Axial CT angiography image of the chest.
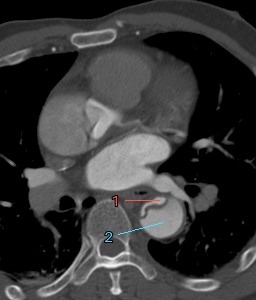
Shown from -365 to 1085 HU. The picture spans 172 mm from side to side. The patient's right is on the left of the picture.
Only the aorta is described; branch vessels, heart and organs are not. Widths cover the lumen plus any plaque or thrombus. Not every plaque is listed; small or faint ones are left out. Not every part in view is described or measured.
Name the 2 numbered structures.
1. True lumen of the descending aorta.
2. False lumen of the descending aorta.
Dissection of the descending aorta.